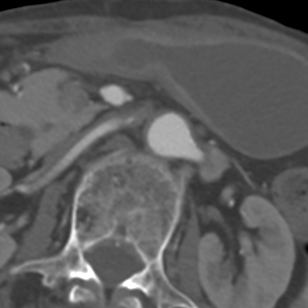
Axial CT angiogram image of the abdomen.
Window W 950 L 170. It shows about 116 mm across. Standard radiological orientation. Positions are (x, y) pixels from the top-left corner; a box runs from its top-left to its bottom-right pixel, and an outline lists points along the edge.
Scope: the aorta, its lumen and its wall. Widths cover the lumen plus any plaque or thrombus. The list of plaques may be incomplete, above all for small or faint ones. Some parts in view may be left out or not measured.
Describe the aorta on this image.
Abdominal aorta outline (164, 115) (176, 115) (189, 132) (182, 155) (165, 155) (156, 151) (149, 142) (151, 126): single lumen, without aneurysm or stenosis, measuring 16 by 15 mm. Patent lumen: near 340 HU.